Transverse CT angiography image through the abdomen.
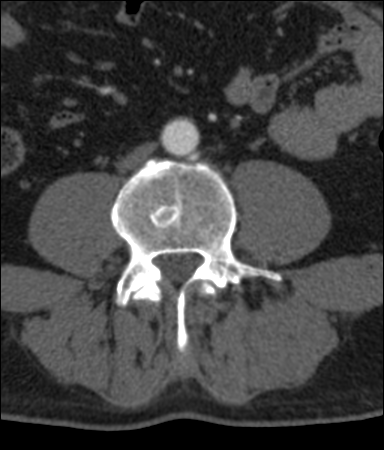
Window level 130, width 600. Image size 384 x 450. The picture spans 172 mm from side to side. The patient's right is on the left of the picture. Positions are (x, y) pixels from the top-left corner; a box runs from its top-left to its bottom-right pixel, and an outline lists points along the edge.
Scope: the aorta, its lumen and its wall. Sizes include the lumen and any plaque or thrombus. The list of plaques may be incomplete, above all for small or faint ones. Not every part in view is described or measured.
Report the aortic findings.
[{"segment": "abdominal aorta", "location": "outline (174, 122) (189, 123) (197, 134) (194, 147) (187, 153) (171, 152) (165, 146) (165, 129)", "finding": "single lumen, without aneurysm or stenosis", "size": "about 15 mm across"}]